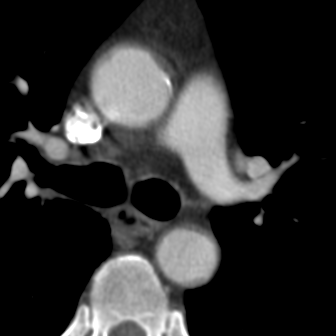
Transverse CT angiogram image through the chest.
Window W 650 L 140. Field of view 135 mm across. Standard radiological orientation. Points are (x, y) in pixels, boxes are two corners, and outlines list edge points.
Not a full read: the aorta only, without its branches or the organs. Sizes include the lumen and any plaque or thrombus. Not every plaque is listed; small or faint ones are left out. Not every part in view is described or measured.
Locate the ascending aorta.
Outline (121, 49) (145, 52) (156, 68) (168, 76) (169, 90) (164, 107) (155, 117) (141, 123) (109, 120) (94, 98) (94, 82) (99, 67).
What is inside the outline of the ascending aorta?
Patent lumen: near 280 HU. Calcified plaque: (167, 81), along the left wall.
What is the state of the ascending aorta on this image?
Not aneurysmal, dissected or narrowed.
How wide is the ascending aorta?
About 30 mm across.
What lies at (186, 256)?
Patent lumen of the descending aorta.
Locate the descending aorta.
Outline (173, 231) (192, 231) (204, 236) (213, 245) (215, 263) (204, 277) (177, 280) (164, 270) (159, 260) (159, 250).
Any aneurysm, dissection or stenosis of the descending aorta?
Single lumen, without aneurysm or stenosis.
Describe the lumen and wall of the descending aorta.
Patent lumen: near 260 HU.
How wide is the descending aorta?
23 x 20 mm.